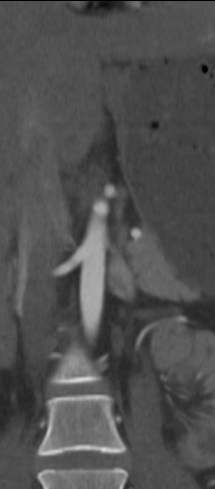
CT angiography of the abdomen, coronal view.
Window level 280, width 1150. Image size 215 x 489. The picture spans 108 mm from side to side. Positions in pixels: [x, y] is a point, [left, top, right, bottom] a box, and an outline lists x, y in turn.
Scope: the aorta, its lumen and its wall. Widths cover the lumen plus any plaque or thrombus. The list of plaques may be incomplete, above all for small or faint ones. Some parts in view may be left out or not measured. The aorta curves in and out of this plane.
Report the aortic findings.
Abdominal aorta outline [96, 202, 105, 202, 107, 205, 107, 211, 101, 218, 105, 228, 102, 306, 94, 333, 87, 333, 80, 303, 82, 265, 74, 256, 87, 237, 90, 224, 95, 216, 93, 207]: normal, up to about 13 mm wide on this picture.